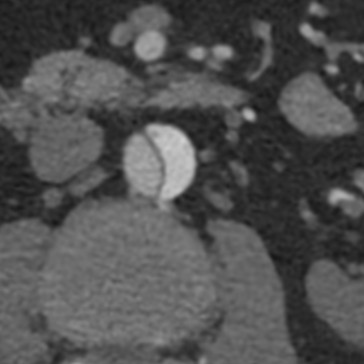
CT angiogram of the abdomen, axial slice.
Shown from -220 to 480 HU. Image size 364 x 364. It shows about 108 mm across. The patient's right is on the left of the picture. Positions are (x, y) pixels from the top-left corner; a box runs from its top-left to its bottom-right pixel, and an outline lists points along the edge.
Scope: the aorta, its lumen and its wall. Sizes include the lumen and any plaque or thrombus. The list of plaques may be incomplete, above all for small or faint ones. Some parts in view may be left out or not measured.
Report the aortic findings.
Abdominal aorta outline (148, 127) (181, 131) (192, 147) (192, 177) (169, 200) (158, 200) (140, 191) (128, 177) (126, 149): dissection, 22 x 20 mm. True lumen: outline (137, 136) (145, 141) (159, 164) (160, 182) (153, 193) (140, 191) (126, 170) (127, 149), along the right wall, near 210 HU. False lumen: outline (149, 127) (172, 127) (192, 147) (192, 177) (169, 198) (162, 197) (166, 163) (148, 134), on the left side, about 290 HU.